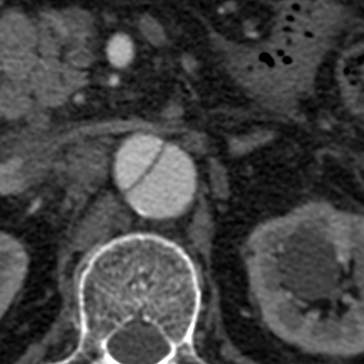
CT angiogram of the aorta, axial slice.
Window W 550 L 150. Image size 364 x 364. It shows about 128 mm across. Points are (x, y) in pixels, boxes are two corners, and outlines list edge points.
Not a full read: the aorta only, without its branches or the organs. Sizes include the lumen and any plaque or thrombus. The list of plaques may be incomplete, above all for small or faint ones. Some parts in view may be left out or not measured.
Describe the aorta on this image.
Aorta (115, 135)-(196, 218): dissection, measuring 32 by 27 mm. True lumen: outline (132, 135) (156, 135) (161, 142) (124, 192) (115, 179) (115, 154), along the right anterior wall. False lumen: (166, 185), on the left posterior side, near 230 HU.